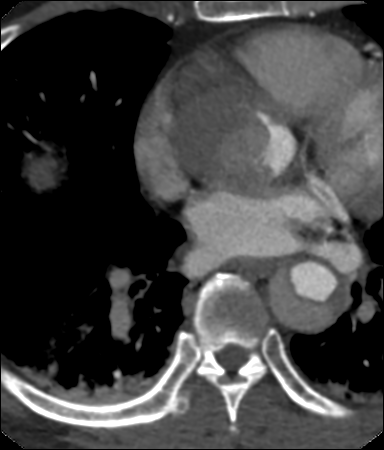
Axial CT angiogram image of the chest.
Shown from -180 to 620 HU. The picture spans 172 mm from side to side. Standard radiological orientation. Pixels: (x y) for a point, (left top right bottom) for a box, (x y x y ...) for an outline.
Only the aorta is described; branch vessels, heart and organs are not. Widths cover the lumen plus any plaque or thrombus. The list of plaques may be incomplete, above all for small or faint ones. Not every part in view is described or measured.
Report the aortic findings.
Ascending aorta outline (219 87 243 90 254 96 275 122 293 138 293 153 277 174 269 174 260 182 245 188 224 188 196 174 186 164 177 141 180 117 197 96): dissection, measuring 52 by 43 mm. True lumen: (280 149), on the left side, about 370 HU. False lumen: (220 142), about 80 HU.
Descending aorta outline (295 257 318 258 338 276 341 284 341 302 336 313 323 326 314 329 296 329 288 326 278 319 270 306 269 283 273 273 280 263): dissection, with two lumens, about 33 mm across. True lumen: outline (307 260 324 264 336 276 338 284 325 303 311 299 310 303 306 303 302 302 300 296 291 296 285 281 285 270 295 263), on the left anterior side, near 390 HU. False lumen: outline (282 264 285 264 285 285 294 300 314 308 322 308 341 295 336 313 326 324 314 329 296 329 278 319 270 306 269 283 273 273), on the right posterior side, about 160 HU.
The ascending aorta is involved: Stanford type A.